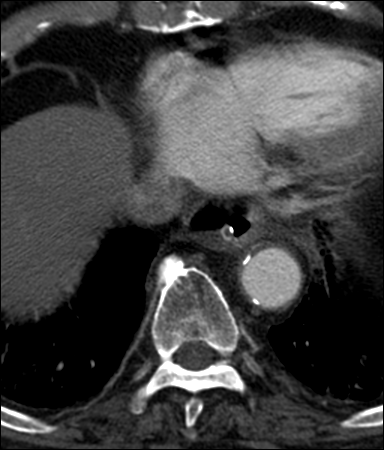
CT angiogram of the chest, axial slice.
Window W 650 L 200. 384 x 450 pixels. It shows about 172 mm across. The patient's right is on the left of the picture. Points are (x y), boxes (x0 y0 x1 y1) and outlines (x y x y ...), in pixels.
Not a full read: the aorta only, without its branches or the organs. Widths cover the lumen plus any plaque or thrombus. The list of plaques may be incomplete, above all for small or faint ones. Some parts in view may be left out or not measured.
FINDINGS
Descending aorta (236 240 302 306): no aneurysm, dissection or stenosis, measuring 30 by 30 mm. Patent lumen: outline (270 248 281 249 293 258 299 272 299 287 296 293 281 305 262 306 260 299 252 297 246 291 242 283 242 273 245 267 250 266 258 252), near 280 HU. Non-calcified wall material: (239 268), on the right side; (265 244), along the anterior wall. Calcified plaque: (245 261), along the right anterior wall; (255 301), on the posterior side.
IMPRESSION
No aneurysm, dissection or stenosis here. Atherosclerosis, with calcified and non-calcified wall material.